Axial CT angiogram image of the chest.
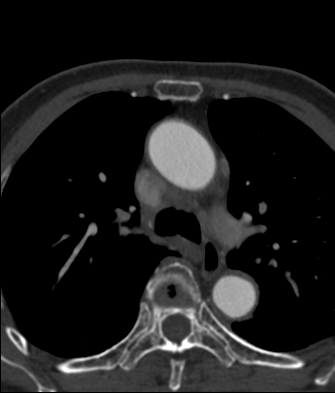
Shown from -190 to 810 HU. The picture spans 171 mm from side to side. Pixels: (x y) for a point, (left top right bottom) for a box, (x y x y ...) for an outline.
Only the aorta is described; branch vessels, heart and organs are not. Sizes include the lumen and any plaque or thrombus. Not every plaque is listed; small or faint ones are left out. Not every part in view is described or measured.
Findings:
Ascending aorta (148 119 215 190): single lumen, without aneurysm or stenosis, about 29 mm wide, cut at a slant.
Descending thoracic aorta (212 275 256 317): not aneurysmal, dissected or narrowed, about 22 mm across.
Impression:
No aneurysm, dissection or stenosis here.